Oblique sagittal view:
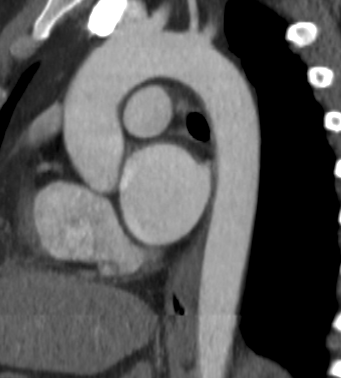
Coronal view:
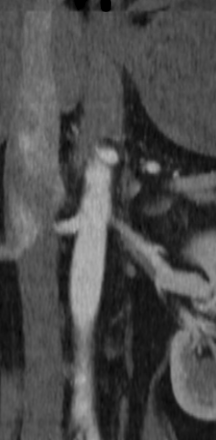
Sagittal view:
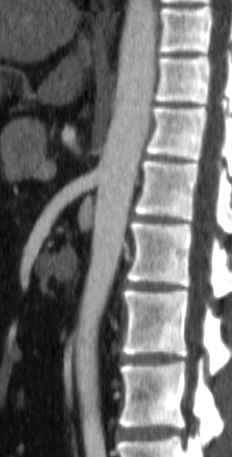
CT of the aorta, lengthwise reformats of the chest and abdomen.
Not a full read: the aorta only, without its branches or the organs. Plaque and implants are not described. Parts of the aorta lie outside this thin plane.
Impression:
Arterial phase. The aortic blood measures about 280 HU. Normal aorta of an adult under 30.